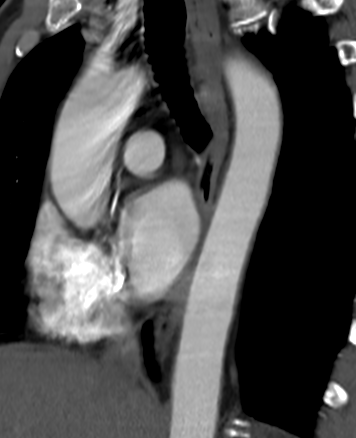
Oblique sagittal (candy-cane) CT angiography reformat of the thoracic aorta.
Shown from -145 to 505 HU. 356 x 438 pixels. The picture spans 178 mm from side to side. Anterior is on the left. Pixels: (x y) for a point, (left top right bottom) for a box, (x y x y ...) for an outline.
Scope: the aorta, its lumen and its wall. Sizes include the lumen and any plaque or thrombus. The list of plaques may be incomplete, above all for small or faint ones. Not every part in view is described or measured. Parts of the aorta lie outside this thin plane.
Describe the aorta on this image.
[{"segment": "ascending aorta", "location": "outline (131 67 144 78 144 84 136 106 126 119 129 125 120 132 121 141 117 144 120 155 113 157 117 163 112 164 115 171 112 191 106 198 56 198 51 180 53 142 73 87 93 77 106 77)", "finding": "single lumen, without aneurysm or stenosis", "size": "up to about 32 mm wide on this picture"},
{"segment": "aorta from the descending thoracic part to the diaphragm", "location": "outline (231 60 244 62 264 77 280 97 280 140 276 159 271 164 264 202 237 280 225 337 226 356 220 367 212 437 170 437 180 309 189 293 231 164 233 96 226 73)", "finding": "single lumen, without aneurysm or stenosis", "size": "up to about 26 mm wide on this picture", "non-calcified wall material": "(179 332); (182 310)"}]